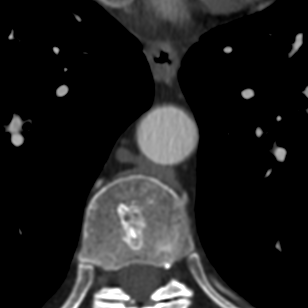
Transverse CT angiogram image through the aorta.
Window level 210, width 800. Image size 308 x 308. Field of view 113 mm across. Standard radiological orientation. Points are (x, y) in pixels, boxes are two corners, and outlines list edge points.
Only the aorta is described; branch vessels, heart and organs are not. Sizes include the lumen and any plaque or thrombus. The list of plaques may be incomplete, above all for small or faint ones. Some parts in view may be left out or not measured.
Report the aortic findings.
Aorta (139, 107)-(193, 163): not aneurysmal, dissected or narrowed, 21 x 20 mm.